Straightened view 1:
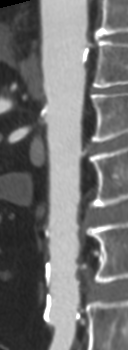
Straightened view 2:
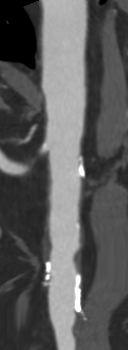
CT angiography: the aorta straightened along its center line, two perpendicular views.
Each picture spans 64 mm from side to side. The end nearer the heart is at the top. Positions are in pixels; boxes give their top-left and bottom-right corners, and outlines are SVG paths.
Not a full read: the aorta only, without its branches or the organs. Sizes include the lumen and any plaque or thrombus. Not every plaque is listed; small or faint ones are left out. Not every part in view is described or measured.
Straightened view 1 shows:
Aorta from the descending thoracic part to the abdominal part x1=39 y1=0 x2=89 y2=349: single lumen, without aneurysm or stenosis, greatest width here about 23 mm. Non-calcified plaque or thrombus: (x=79, y=261). Calcified plaque: (x=44, y=111); (x=46, y=315); (x=47, y=267); (x=77, y=316); (x=85, y=53).
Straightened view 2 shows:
Aorta from the descending thoracic part to the abdominal part x1=39 y1=0 x2=88 y2=349: no aneurysm, dissection or stenosis, up to about 22 mm wide on this picture. Non-calcified plaque or thrombus: (x=48, y=243); (x=78, y=322). Calcified plaque: (x=48, y=267); (x=77, y=306); (x=81, y=170).
Impression:
No aneurysm, dissection or stenosis here. Atherosclerosis, with calcified plaque and non-calcified plaque or thrombus.